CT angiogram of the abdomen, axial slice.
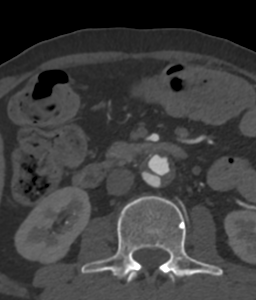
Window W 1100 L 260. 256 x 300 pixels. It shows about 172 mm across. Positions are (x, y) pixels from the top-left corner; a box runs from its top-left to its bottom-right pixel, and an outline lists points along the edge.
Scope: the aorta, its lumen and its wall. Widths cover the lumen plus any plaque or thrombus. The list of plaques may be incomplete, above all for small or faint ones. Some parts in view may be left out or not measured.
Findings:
Abdominal aorta (141, 151)-(175, 186): dissection, about 24 mm across. True lumen: outline (155, 154) (167, 158) (169, 170) (163, 174) (156, 174) (148, 166) (149, 160). False lumen: outline (145, 156) (150, 158) (147, 162) (147, 166) (152, 172) (156, 175) (163, 175) (171, 170) (175, 173) (172, 179) (166, 184) (159, 186) (149, 184) (141, 173) (141, 163), along the right posterior wall, near 300 HU. Non-calcified wall material: outline (153, 151) (163, 151) (169, 154) (174, 160) (175, 170) (169, 167) (168, 158) (166, 156) (160, 156) (157, 153) (154, 154), on the left anterior side, near 20 HU.
Impression:
Dissection of the abdominal aorta.